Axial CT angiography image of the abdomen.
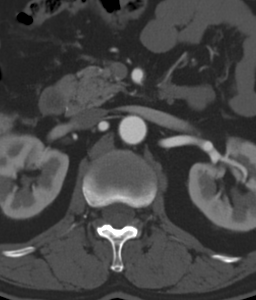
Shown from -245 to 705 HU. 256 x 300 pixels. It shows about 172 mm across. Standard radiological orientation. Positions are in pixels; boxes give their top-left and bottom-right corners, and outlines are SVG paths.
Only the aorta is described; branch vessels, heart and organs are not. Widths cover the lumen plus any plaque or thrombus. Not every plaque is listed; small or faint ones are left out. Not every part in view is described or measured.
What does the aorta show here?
Abdominal aorta: outline M128 116L139 117L145 125V134L143 138L136 143L126 142L119 132V126L122 120Z
- finding: not aneurysmal, dissected or narrowed
- size: 19 x 18 mm
- patent lumen: about 420 HU